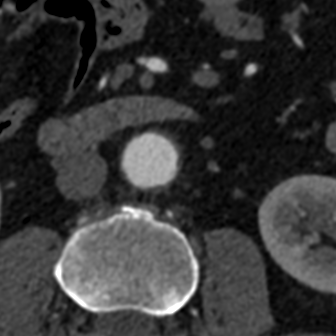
CT angiogram of the abdomen, axial slice.
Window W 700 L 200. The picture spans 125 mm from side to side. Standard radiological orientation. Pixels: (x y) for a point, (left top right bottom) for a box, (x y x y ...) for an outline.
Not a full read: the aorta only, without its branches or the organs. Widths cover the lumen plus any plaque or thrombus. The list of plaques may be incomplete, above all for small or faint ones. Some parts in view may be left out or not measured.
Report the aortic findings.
Abdominal aorta (125 135 174 192): not aneurysmal, dissected or narrowed, 22 x 18 mm. Lumen: about 320 HU. Non-calcified wall material: (156 188), along the posterior wall, near 50 HU.